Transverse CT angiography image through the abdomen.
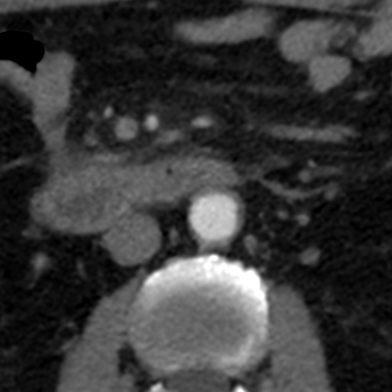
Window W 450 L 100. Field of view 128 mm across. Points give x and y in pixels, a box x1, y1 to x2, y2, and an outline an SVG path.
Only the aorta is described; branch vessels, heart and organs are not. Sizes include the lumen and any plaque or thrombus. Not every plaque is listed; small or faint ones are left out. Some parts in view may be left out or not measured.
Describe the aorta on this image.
Abdominal aorta: outline M203 197H226L234 203V225L226 235L207 239L194 228L192 208Z
- finding: no aneurysm, dissection or stenosis
- size: about 14 mm across